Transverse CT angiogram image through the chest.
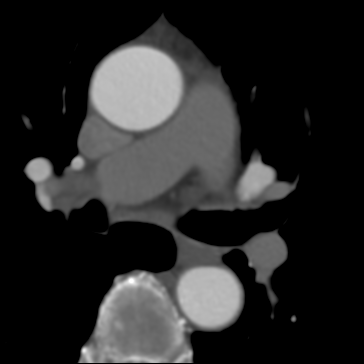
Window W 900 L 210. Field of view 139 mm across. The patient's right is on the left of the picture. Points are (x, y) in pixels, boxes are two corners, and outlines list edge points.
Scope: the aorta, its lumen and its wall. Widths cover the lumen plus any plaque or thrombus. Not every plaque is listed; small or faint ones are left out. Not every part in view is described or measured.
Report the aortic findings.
[{"segment": "ascending aorta", "location": "(92, 47)-(180, 129)", "finding": "not aneurysmal, dissected or narrowed", "size": "measuring 34 by 31 mm"},
{"segment": "descending aorta", "location": "(178, 267)-(239, 326)", "finding": "not aneurysmal, dissected or narrowed", "size": "measuring 24 by 23 mm", "lumen": "near 410 HU"}]